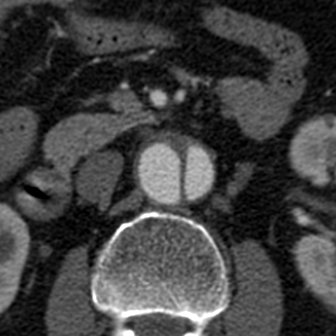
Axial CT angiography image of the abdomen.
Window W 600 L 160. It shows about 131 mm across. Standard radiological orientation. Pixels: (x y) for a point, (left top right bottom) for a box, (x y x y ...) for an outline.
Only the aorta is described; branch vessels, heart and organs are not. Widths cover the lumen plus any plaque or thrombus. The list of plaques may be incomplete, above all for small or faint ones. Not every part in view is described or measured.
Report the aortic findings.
Abdominal aorta (139 134 212 204): dissection, diameter about 28 mm. True lumen: outline (189 146 202 148 212 165 210 187 194 199 188 199 186 193), along the left wall, near 260 HU. False lumen: outline (156 143 169 146 179 158 179 199 174 204 158 202 141 186 141 155), on the right side, about 260 HU. Non-calcified plaque or thrombus: outline (165 134 183 136 191 143 186 150 183 186 180 185 180 158 177 153 164 142 155 141 158 136), on the anterior side.